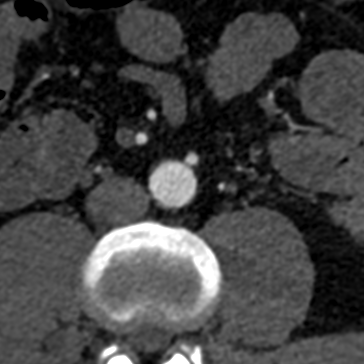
Axial CT angiogram image of the abdomen.
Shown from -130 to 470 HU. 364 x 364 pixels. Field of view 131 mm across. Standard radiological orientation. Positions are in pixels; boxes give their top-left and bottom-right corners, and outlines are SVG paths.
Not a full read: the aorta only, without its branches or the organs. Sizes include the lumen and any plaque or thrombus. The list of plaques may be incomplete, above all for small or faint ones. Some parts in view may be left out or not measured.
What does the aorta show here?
Abdominal aorta outline M167 162L183 164L194 177V192L180 206L164 204L150 189V177Z: not aneurysmal, dissected or narrowed, diameter about 16 mm. Patent lumen: about 300 HU.